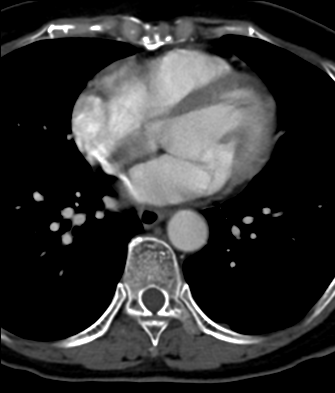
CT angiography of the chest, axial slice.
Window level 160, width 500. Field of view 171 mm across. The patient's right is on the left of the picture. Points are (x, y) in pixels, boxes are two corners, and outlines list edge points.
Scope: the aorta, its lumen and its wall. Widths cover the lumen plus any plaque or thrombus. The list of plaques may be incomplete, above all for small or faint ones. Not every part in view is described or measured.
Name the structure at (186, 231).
Contrast-filled lumen of the descending aorta.
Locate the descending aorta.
(169, 211)-(205, 249).
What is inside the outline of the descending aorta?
Contrast-filled lumen: near 230 HU.
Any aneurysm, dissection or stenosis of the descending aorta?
No aneurysm, dissection or stenosis.
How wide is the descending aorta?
About 20 mm across.